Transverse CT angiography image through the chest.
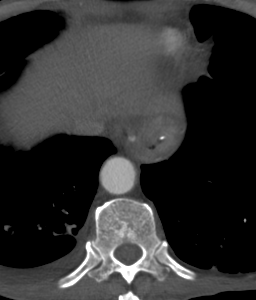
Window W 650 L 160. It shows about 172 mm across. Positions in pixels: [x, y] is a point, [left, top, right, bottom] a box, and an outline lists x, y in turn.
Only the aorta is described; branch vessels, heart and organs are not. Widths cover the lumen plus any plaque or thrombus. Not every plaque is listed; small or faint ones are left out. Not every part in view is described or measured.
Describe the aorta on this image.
[{"segment": "descending aorta", "location": "outline [113, 158, 123, 158, 127, 160, 134, 171, 133, 184, 128, 190, 122, 193, 110, 192, 102, 183, 101, 172, 106, 163]", "finding": "not aneurysmal, dissected or narrowed", "size": "about 24 mm across"}]